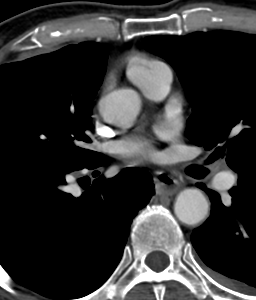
CT angiography of the chest, axial slice.
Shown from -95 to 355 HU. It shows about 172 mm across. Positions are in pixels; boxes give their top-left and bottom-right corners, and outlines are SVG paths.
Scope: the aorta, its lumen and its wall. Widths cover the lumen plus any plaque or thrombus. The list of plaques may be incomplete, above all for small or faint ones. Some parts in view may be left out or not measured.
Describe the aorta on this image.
Descending aorta x1=174 y1=189 x2=208 y2=224: single lumen, without aneurysm or stenosis, 24 x 23 mm. Contrast-filled lumen: near 230 HU.